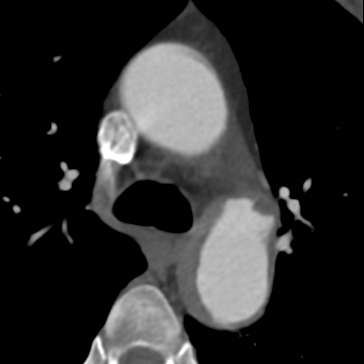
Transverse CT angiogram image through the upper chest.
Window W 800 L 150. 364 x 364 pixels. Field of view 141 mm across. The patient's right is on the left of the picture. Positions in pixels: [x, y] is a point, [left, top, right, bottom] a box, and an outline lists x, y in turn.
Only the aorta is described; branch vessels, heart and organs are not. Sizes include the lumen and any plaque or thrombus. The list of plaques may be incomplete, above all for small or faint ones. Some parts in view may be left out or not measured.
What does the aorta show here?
[{"segment": "aortic arch", "location": "outline [159, 44, 188, 47, 214, 73, 247, 158, 271, 197, 273, 229, 266, 298, 263, 307, 247, 321, 207, 321, 193, 314, 181, 297, 181, 255, 195, 236, 205, 203, 221, 186, 209, 172, 186, 167, 175, 150, 147, 138, 124, 113, 122, 79, 127, 67, 143, 51]", "finding": "non-enhancing wall thickening beside the lumen", "size": "cut lengthwise, about 36 mm wide", "contrast-filled lumen": "outline [159, 44, 178, 44, 194, 51, 199, 60, 214, 73, 223, 92, 227, 110, 225, 127, 202, 152, 188, 155, 147, 138, 140, 129, 155, 119, 150, 110, 137, 118, 136, 125, 125, 114, 127, 109, 122, 101, 124, 73, 143, 51]; outline [241, 198, 252, 201, 253, 211, 273, 217, 265, 239, 266, 295, 252, 316, 235, 323, 222, 324, 214, 321, 202, 302, 196, 279, 203, 275, 198, 275, 196, 271, 200, 265, 202, 246, 222, 214, 226, 201], taking 70% of the vessel's area", "wall thickening": "outline [227, 116, 271, 198, 271, 216, 253, 210, 246, 197, 225, 201, 195, 271, 197, 293, 212, 318, 207, 321, 184, 305, 181, 255, 191, 245, 205, 203, 222, 185, 210, 172, 183, 161, 219, 138]"}]